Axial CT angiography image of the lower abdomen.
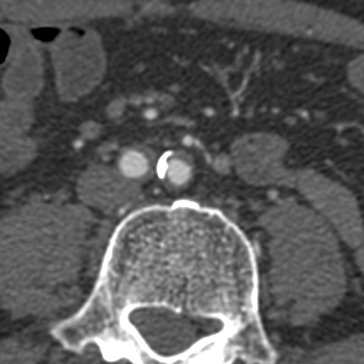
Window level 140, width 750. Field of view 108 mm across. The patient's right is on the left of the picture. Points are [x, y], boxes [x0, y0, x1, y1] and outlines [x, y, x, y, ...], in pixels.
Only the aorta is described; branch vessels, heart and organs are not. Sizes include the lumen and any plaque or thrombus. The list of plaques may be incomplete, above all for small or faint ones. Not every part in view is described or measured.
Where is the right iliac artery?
[122, 151, 146, 175].
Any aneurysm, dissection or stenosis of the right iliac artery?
No aneurysm, dissection or stenosis.
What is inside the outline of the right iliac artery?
Lumen: about 300 HU.
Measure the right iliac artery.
Short axis about 7 mm (oblique cut).
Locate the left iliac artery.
[156, 153, 187, 181].
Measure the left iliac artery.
Short axis about 8 mm (oblique cut).
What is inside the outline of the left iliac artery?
Lumen: outline [172, 159, 187, 167, 182, 181, 173, 181, 166, 175], about 310 HU. Wall calcification: [161, 166].
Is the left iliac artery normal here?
Not aneurysmal, dissected or narrowed.